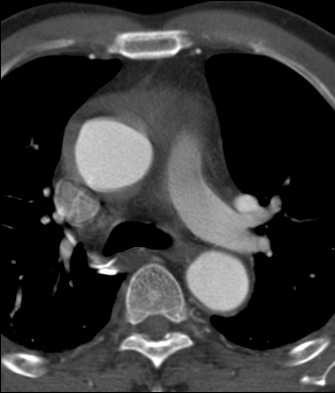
CT angiogram of the chest, axial slice.
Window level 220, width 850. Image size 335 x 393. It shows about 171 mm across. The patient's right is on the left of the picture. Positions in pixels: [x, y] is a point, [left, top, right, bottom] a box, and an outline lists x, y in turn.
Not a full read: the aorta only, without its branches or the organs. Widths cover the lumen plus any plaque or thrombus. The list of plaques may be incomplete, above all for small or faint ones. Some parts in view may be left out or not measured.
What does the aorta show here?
Ascending aorta [75, 119, 151, 190]: slightly wide (borderline), with no dissection or stenosis, about 38 mm across.
Descending thoracic aorta [187, 252, 248, 309]: wider than usual, measuring 33 by 28 mm.